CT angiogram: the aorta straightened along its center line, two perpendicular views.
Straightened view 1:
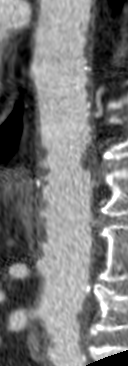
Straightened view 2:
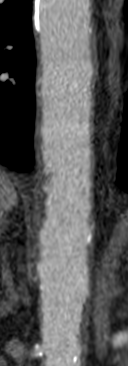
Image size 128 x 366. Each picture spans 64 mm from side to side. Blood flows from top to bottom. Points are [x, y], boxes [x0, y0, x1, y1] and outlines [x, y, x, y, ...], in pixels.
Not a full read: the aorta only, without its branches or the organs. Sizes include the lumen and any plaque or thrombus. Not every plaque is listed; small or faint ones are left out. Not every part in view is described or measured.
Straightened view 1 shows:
Aorta from the descending thoracic part to the abdominal part outline [41, 0, 90, 0, 93, 23, 87, 120, 95, 171, 89, 211, 94, 266, 83, 298, 89, 299, 83, 365, 45, 365, 42, 352, 46, 281, 37, 268, 35, 220, 36, 146, 42, 134, 31, 72]: mildly dilated in the abdominal part, greatest width here about 28 mm. Non-calcified plaque or thrombus: [42, 203]; [42, 231]; [87, 163]. Wall calcification: [88, 288].
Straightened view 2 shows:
Aorta from the descending thoracic part to the abdominal part outline [35, 0, 88, 0, 92, 28, 87, 120, 94, 245, 83, 299, 84, 365, 42, 365, 42, 355, 31, 353, 43, 343, 42, 290, 33, 257, 42, 51]: mild dilatation in the abdominal part, greatest width here about 28 mm. Non-calcified plaque or thrombus: [43, 180]; [82, 339]. Wall calcification: [36, 17]; [40, 353]; [75, 359].
Impression:
Mild dilatation of the abdominal aorta. Atherosclerosis, with calcified plaque and non-calcified plaque or thrombus.